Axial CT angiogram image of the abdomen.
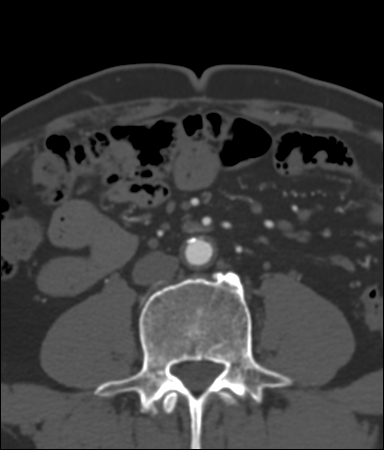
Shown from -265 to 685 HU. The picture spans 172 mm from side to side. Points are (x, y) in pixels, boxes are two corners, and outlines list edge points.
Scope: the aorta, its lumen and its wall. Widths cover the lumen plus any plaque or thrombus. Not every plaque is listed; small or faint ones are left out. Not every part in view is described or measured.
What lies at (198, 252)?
Patent lumen of the abdominal aorta.
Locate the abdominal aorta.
Outline (195, 234) (204, 234) (216, 241) (215, 263) (206, 269) (190, 270) (180, 261) (182, 243).
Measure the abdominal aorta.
About 17 mm across.
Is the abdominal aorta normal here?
No aneurysm, dissection or stenosis.
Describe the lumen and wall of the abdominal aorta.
Patent lumen: (198, 252). Non-calcified plaque or thrombus: (211, 263), along the left posterior wall, near 20 HU.